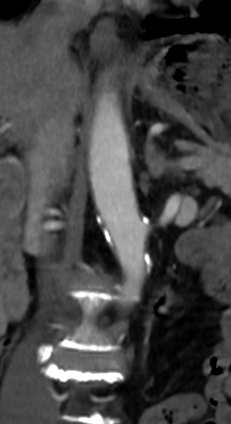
CT angiography of the abdomen, coronal view.
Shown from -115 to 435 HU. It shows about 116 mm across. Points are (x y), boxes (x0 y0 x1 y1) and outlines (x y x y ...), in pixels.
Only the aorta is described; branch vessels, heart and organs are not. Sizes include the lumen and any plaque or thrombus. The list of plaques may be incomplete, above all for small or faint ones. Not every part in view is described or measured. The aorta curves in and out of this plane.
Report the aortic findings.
Abdominal aorta outline (102 104 111 104 119 119 127 149 133 204 136 215 147 229 152 275 149 280 141 282 137 298 125 297 128 274 122 261 115 259 104 236 92 181 91 150): single lumen, without aneurysm or stenosis, greatest width here about 20 mm. Non-calcified plaque or thrombus: (146 248). Calcified plaque: (107 236); (147 259).